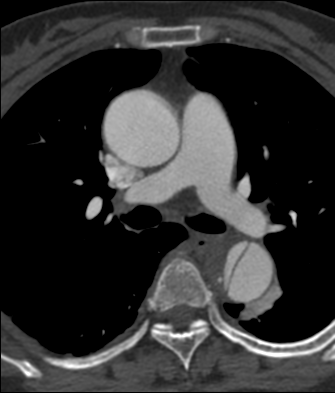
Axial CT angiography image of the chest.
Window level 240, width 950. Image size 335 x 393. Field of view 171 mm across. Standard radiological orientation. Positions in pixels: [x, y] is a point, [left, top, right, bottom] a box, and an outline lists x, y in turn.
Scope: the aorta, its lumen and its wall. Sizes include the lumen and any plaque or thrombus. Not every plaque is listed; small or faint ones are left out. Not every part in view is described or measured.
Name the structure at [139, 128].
Patent lumen of the ascending aorta.
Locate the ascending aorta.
[106, 90, 178, 165].
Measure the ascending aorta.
Diameter about 38 mm.
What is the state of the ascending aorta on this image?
Borderline in width, below aneurysm size; no dissection or stenosis.
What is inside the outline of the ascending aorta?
Patent lumen: about 390 HU.
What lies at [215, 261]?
Non-calcified wall material in the descending aorta.
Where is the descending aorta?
[206, 238, 271, 300].
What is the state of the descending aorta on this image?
Dissection.
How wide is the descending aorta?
Diameter about 33 mm.
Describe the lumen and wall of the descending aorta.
True lumen: outline [244, 241, 247, 245, 233, 264, 231, 279, 226, 286, 224, 270, 228, 254, 235, 245], on the right anterior side, about 350 HU. False lumen: [252, 275], along the left wall, near 340 HU. Non-calcified wall material: [215, 261], on the right anterior side; [223, 294], on the right posterior side.
The ascending aorta is spared here and on the rest of the scan: Stanford type B.